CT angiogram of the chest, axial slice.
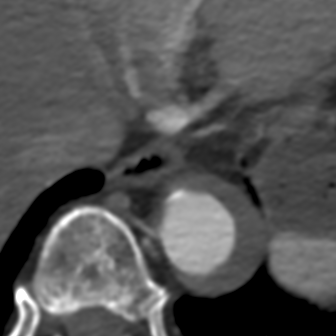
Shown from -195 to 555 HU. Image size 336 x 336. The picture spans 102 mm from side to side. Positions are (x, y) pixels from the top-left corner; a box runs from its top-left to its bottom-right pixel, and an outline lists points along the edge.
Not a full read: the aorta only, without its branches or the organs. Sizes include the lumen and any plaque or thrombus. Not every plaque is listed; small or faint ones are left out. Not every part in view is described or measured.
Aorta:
Descending thoracic aorta (154, 169)-(263, 294): non-enhancing wall thickening beside the lumen, about 31 mm wide, cut at a slant. Patent lumen: outline (184, 191) (210, 196) (232, 218) (232, 245) (228, 254) (207, 272) (179, 268) (167, 254) (159, 235) (169, 204) (181, 200), 45% of the cross-section. Wall thickening: (162, 211), on the right side; (243, 254), along the left wall.
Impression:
Non-enhancing wall thickening of the descending thoracic aorta.